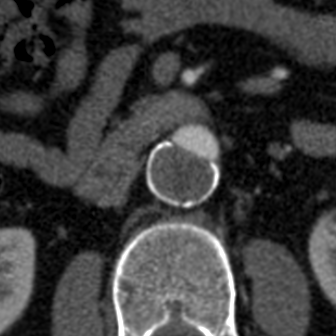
CT angiography of the abdomen, axial slice.
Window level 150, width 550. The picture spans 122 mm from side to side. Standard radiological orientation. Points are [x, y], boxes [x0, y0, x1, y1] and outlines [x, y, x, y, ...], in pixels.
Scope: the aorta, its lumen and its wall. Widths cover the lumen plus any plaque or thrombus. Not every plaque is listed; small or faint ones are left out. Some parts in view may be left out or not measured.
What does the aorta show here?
Abdominal aorta outline [189, 126, 203, 128, 214, 139, 218, 183, 200, 203, 172, 206, 160, 201, 148, 189, 146, 158, 156, 143]: dissected segment, 30 x 26 mm. True lumen: [197, 141], along the left anterior wall. Non-calcified plaque or thrombus: outline [173, 143, 208, 159, 206, 165, 210, 171, 210, 182, 201, 195, 196, 194, 187, 201, 177, 201, 171, 194, 161, 193, 154, 185, 156, 178, 150, 171, 152, 159]. Calcified plaque: [216, 176], along the left wall.